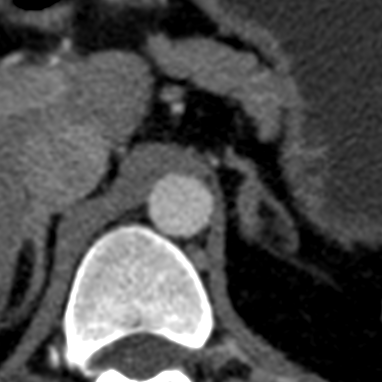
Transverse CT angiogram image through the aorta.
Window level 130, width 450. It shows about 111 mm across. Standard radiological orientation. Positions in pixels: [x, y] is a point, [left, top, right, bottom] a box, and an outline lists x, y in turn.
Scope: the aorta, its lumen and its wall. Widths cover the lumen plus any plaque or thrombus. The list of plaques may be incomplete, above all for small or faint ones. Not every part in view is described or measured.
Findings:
Aorta [149, 175, 212, 236]: normal, 19 x 18 mm.
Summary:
Normal aorta here.